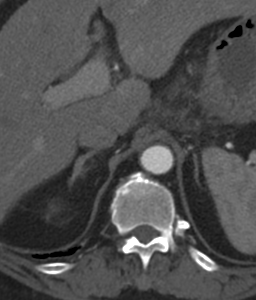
Transverse CT angiography image through the aorta.
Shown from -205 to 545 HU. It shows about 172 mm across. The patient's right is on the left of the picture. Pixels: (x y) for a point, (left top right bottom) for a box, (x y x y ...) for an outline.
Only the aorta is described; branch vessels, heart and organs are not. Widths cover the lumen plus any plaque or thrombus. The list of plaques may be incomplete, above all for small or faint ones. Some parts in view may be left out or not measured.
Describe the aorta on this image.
Aorta (141 146 171 173): not aneurysmal, dissected or narrowed, about 20 mm across. Lumen: about 330 HU.